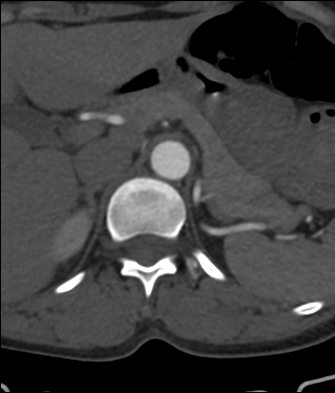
Transverse CT angiogram image through the abdomen.
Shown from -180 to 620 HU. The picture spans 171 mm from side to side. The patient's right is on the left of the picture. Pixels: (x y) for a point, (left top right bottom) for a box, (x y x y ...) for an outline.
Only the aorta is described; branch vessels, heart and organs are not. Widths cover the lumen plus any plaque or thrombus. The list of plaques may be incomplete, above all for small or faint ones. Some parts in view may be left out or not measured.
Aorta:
Abdominal aorta outline (164 141 177 141 188 152 189 168 179 178 161 176 152 167 152 152): normal, 20 x 19 mm.
Impression:
Normal aorta here.